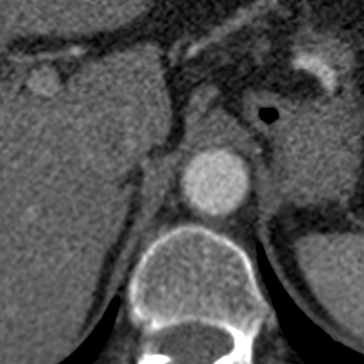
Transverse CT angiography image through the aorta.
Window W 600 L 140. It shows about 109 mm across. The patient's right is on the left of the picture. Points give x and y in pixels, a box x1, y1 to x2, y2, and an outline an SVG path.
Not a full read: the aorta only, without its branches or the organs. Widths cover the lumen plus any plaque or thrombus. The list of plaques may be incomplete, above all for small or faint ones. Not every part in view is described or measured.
Aorta:
Aorta x1=184 y1=149 x2=246 y2=213: not aneurysmal, dissected or narrowed, 19 x 18 mm.
Impression:
No aneurysm, dissection or stenosis here.